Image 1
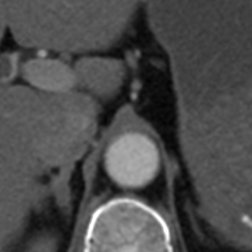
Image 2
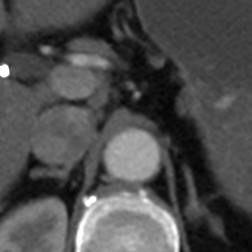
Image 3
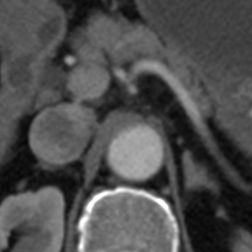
Consecutive axial CT angiogram images running from head to feet.
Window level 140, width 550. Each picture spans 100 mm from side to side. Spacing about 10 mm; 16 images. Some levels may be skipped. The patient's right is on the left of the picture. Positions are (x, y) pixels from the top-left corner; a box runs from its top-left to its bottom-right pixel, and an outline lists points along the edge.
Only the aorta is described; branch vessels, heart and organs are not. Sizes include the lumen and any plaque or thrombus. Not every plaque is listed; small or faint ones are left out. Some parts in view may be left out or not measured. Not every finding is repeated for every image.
Image 3. Aorta (108, 122)-(163, 180): not aneurysmal, dissected or narrowed, 23 x 22 mm.
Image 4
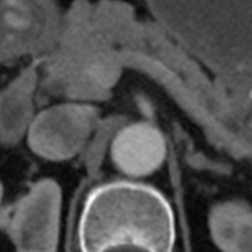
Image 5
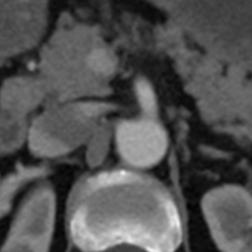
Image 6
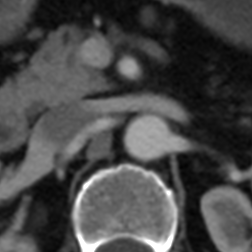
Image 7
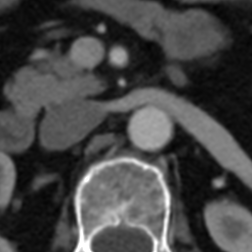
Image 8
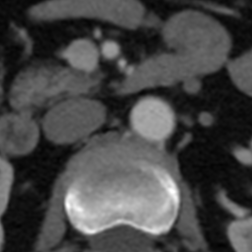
Image 8. Abdominal aorta (132, 98)-(173, 139): not aneurysmal, dissected or narrowed, about 17 mm across.
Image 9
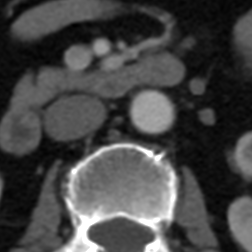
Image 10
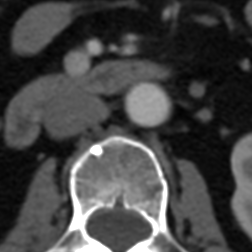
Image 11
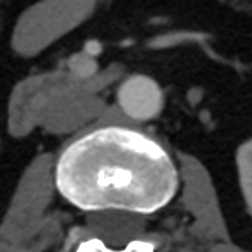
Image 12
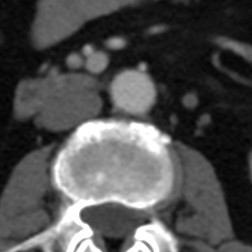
Image 12. Abdominal aorta (112, 71)-(155, 112): single lumen, without aneurysm or stenosis, about 17 mm across.
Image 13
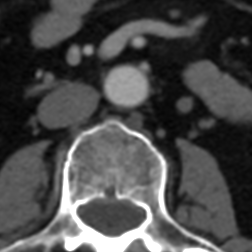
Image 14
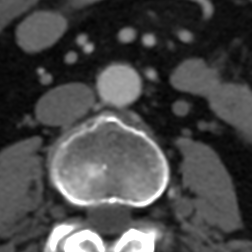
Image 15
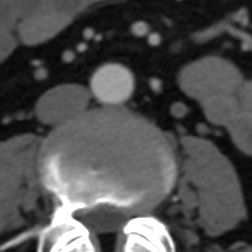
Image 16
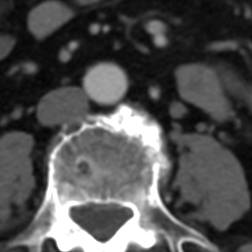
Image 13. Abdominal aorta (105, 66)-(146, 106): no aneurysm, dissection or stenosis, diameter about 17 mm.
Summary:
No aneurysm, dissection or stenosis on these images.